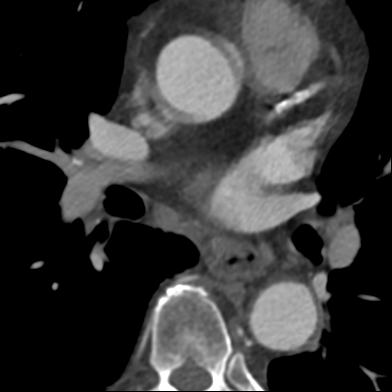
CT angiogram of the chest, axial slice.
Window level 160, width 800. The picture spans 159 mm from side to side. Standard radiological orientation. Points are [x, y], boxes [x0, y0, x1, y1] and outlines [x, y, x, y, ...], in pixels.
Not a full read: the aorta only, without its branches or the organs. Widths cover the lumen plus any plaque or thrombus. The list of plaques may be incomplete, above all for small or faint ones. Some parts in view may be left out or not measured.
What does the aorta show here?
Proximal ascending aorta: [158, 36, 236, 119]
- finding: not aneurysmal, dissected or narrowed
- size: about 32 mm across
- contrast-filled lumen: about 300 HU
Descending thoracic aorta: [250, 283, 315, 348]
- finding: no aneurysm, dissection or stenosis
- size: 28 x 26 mm